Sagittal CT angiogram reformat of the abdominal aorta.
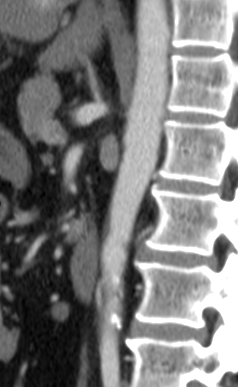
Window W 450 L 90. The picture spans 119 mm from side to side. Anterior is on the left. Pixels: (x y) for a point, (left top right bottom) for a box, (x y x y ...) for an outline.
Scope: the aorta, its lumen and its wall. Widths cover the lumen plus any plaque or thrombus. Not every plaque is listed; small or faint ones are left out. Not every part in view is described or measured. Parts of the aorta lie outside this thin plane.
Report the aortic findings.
Aorta from the descending thoracic part to the abdominal part outline (139 0 163 0 167 90 153 172 124 244 125 306 113 359 101 354 103 334 95 316 103 298 102 228 124 159 138 74): single lumen, without aneurysm or stenosis, cut off-center by this plane. Contrast-filled lumen: (145 119), about 200 HU. Non-calcified wall material: outline (101 280 107 283 110 296 105 307 104 329 99 331 95 316 99 311 99 302 103 298 101 294 103 289 99 283); outline (107 213 111 218 109 234 105 237 102 228); (121 308). Calcified plaque: (114 318).